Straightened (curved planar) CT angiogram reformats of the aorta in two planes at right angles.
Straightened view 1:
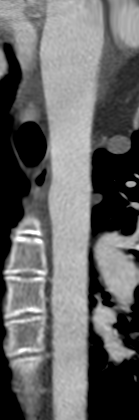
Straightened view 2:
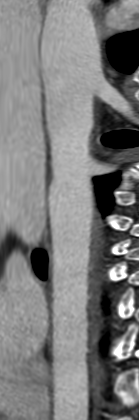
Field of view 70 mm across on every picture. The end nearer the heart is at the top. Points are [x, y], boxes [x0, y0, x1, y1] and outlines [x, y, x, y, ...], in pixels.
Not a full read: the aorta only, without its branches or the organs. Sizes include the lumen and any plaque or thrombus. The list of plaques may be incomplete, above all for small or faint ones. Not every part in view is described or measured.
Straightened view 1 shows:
Aorta from the ascending part to the descending thoracic part: [40, 0, 102, 419]
- finding: not aneurysmal, dissected or narrowed
- size: up to about 30 mm wide on this picture
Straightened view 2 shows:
Aorta from the ascending part to the descending thoracic part: outline [53, 0, 90, 0, 87, 9, 95, 29, 100, 71, 110, 87, 91, 96, 92, 125, 87, 136, 87, 155, 100, 167, 87, 177, 92, 215, 84, 306, 85, 419, 55, 419, 54, 411, 55, 252, 49, 195, 55, 175, 41, 52]
- finding: normal
- size: up to about 28 mm wide on this picture
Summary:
No aneurysm, dissection or stenosis here.